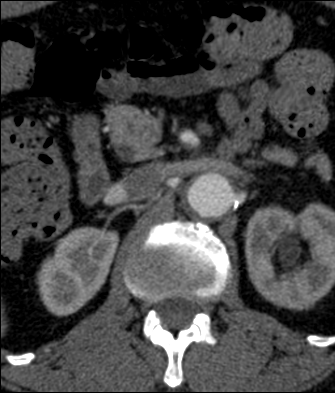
Transverse CT angiogram image through the abdomen.
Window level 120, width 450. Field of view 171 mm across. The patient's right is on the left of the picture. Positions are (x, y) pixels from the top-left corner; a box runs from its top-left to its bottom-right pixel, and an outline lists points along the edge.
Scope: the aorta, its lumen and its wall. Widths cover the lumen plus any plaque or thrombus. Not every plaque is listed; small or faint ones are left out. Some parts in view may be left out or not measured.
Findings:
Abdominal aorta outline (208, 173) (219, 174) (231, 186) (232, 197) (236, 200) (236, 206) (232, 210) (227, 210) (220, 215) (202, 216) (190, 205) (187, 198) (190, 187) (200, 176): no aneurysm, dissection or stenosis, about 23 mm across. Wall calcification: (236, 204), on the left side.
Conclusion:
No aneurysm, dissection or stenosis here. Calcified plaque.